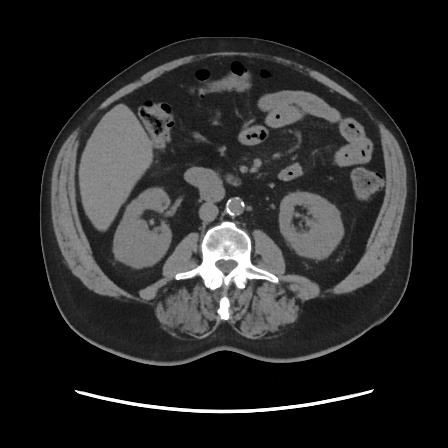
Transverse CT image through the abdomen.
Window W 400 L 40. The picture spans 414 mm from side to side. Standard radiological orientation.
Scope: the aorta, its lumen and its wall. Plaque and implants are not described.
Aortic parts shown: abdominal aorta.
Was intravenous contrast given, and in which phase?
This is an unenhanced scan. Attenuation in the aorta is near 40 HU.
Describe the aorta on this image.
No significant aortic disease.